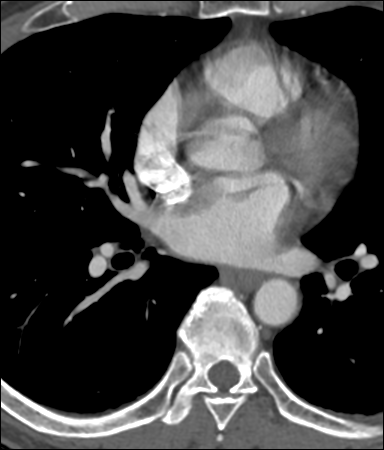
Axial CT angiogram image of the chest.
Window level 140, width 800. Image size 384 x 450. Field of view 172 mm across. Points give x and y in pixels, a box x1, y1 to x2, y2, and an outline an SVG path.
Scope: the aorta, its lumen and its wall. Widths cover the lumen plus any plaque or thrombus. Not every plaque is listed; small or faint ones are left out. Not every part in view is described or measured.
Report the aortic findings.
Descending thoracic aorta x1=255 y1=279 x2=296 y2=324: single lumen, without aneurysm or stenosis, about 20 mm across.